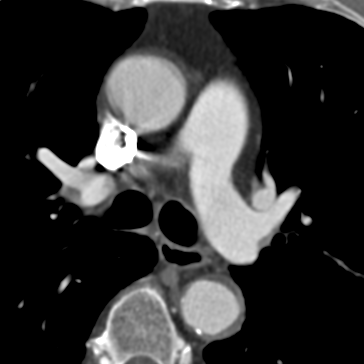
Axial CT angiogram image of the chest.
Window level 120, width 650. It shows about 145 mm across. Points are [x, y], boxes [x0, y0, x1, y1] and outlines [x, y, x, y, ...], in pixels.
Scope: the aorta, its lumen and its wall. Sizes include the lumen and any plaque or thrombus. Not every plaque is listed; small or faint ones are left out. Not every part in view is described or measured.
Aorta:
Proximal ascending aorta [107, 55, 185, 131]: not aneurysmal, dissected or narrowed, diameter about 31 mm. Patent lumen: about 250 HU.
Descending thoracic aorta [181, 275, 243, 338]: not aneurysmal, dissected or narrowed, diameter about 25 mm. Patent lumen: outline [198, 280, 223, 285, 233, 293, 240, 305, 237, 317, 213, 336, 187, 324, 182, 315, 181, 302, 184, 301, 186, 290]. Non-calcified wall material: [226, 283], along the left anterior wall. Calcified plaque: [198, 331], along the right posterior wall.
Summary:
No aneurysm, dissection or stenosis here. Atherosclerosis, with calcified and non-calcified wall material.